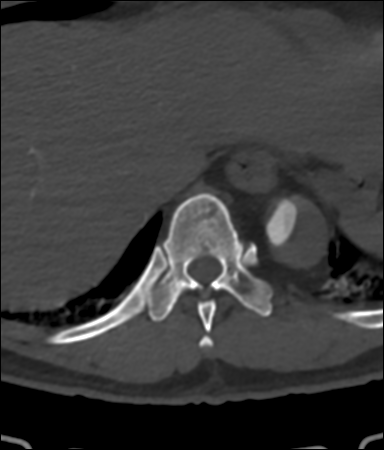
Transverse CT angiography image through the chest.
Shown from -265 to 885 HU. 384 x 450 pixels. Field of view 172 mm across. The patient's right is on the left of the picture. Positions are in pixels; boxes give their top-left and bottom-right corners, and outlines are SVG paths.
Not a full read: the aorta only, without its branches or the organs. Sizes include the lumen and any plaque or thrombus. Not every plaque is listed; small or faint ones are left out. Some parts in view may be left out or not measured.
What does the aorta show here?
Descending thoracic aorta x1=266 y1=197 x2=324 y2=267: dissection, measuring 32 by 26 mm. True lumen: outline M286 197H296V227L287 243L272 254L267 243L266 222Z, along the right anterior wall. False lumen: (x=306, y=246), on the left posterior side, near 40 HU.